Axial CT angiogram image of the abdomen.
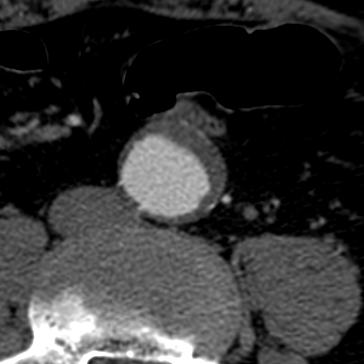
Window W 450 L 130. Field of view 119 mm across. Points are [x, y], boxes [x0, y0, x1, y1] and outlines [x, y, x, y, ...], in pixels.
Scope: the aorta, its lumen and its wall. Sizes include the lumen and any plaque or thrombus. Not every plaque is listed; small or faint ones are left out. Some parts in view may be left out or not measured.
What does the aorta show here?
[{"segment": "abdominal aorta", "location": "outline [153, 123, 179, 123, 193, 129, 220, 160, 220, 193, 216, 201, 193, 220, 167, 220, 158, 214, 141, 212, 120, 183, 120, 171, 132, 140]", "finding": "aneurysmal dilatation", "size": "34 x 31 mm", "contrast-filled lumen": "outline [147, 135, 164, 135, 186, 147, 205, 168, 210, 191, 191, 212, 177, 216, 155, 214, 144, 210, 124, 189, 122, 166, 135, 142]", "non-calcified plaque or thrombus": "[194, 143], along the left anterior wall, about 30 HU"}]